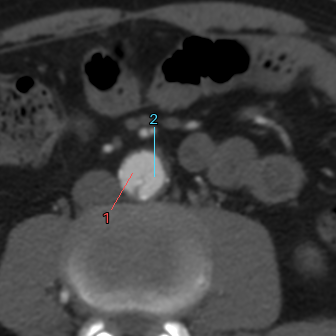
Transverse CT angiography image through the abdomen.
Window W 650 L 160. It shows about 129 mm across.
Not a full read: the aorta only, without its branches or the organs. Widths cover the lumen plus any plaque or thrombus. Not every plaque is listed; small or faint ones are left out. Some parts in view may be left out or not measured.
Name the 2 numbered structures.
1. True lumen of the abdominal aorta.
2. False lumen of the abdominal aorta.
Dissection of the abdominal aorta.